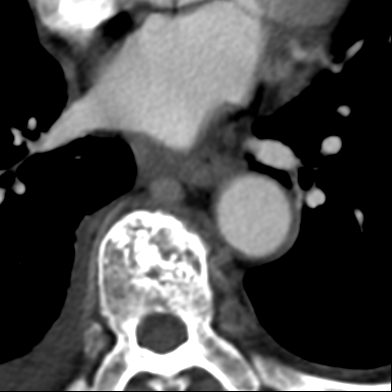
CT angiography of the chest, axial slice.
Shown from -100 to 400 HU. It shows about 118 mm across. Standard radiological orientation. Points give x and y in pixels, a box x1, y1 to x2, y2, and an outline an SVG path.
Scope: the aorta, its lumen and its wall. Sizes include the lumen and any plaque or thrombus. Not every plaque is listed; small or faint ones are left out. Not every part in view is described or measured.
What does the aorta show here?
Descending thoracic aorta outline M237 172H250L271 181L281 192L298 200V235L273 262H252L221 233L214 193L226 177Z: not aneurysmal, dissected or narrowed, short axis about 23 mm (oblique cut). Contrast-filled lumen: outline M244 177L270 181L287 202L289 213L282 239L273 249L258 255L235 247L219 224L223 193Z, about 240 HU. Non-calcified wall material: (x=226, y=183), on the right anterior side; (x=293, y=230), along the left posterior wall.